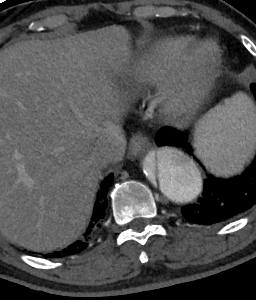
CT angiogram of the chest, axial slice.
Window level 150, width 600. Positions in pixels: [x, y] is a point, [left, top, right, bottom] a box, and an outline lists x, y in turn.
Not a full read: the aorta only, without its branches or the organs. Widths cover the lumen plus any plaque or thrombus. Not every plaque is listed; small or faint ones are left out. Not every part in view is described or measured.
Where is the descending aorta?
Outline [165, 146, 177, 149, 197, 165, 202, 182, 201, 190, 190, 201, 175, 202, 169, 199, 148, 179, 143, 172, 142, 162, 147, 151, 152, 148, 158, 149].
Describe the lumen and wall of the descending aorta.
True lumen: outline [155, 148, 154, 159, 156, 186, 148, 179, 146, 176, 148, 174, 147, 171, 142, 167, 142, 162, 146, 154], along the right wall. False lumen: [179, 178], near 230 HU. Calcified plaque: [146, 173], on the right side.
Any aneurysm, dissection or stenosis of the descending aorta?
Dissected, with a true and a false lumen.